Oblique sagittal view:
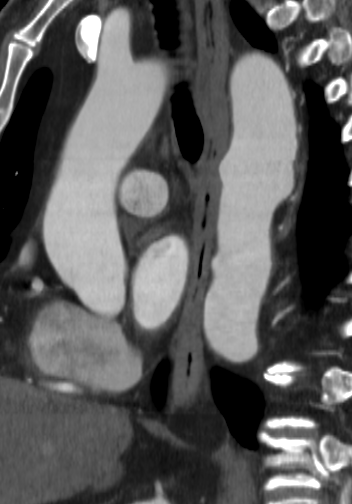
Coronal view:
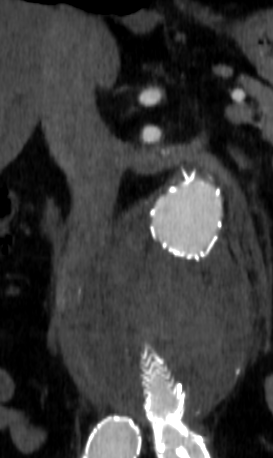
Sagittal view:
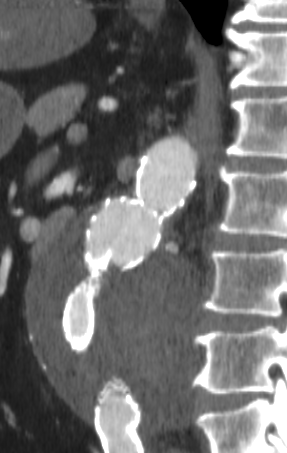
Oblique sagittal, coronal and sagittal CT reformats along the aorta.
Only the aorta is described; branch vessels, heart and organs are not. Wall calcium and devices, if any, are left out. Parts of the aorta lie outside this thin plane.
Summary:
Arterial phase. Taken as a whole, the scan shows an aortic aneurysm.